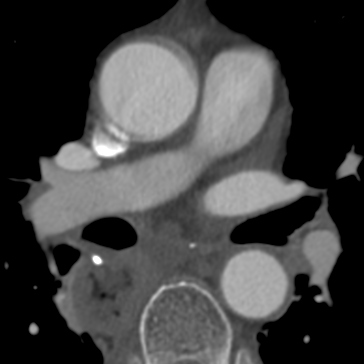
Transverse CT angiogram image through the chest.
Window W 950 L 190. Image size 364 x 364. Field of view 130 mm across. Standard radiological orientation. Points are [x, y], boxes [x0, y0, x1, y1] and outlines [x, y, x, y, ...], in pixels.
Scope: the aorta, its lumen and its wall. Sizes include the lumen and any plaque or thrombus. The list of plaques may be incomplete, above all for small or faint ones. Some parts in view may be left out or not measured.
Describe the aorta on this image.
Ascending aorta [99, 43, 196, 140]: borderline calibre; not dissected or narrowed, 36 x 34 mm. Patent lumen: about 360 HU.
Descending aorta [221, 250, 286, 317]: single lumen, without aneurysm or stenosis, about 24 mm across.